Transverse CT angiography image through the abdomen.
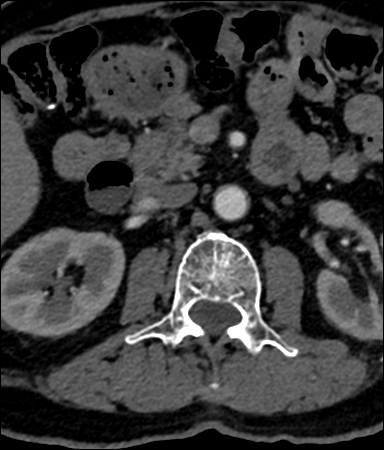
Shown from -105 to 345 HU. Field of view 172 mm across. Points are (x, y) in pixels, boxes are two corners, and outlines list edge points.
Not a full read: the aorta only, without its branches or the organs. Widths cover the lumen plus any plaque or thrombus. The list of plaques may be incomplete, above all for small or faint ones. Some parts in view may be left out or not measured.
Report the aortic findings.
Abdominal aorta (212, 185)-(251, 219): not aneurysmal, dissected or narrowed, 18 x 16 mm. Patent lumen: outline (229, 188) (239, 191) (245, 203) (243, 211) (233, 218) (223, 216) (216, 209) (216, 197). Non-calcified plaque or thrombus: (248, 199), along the left wall.